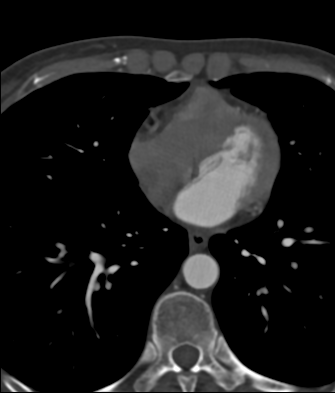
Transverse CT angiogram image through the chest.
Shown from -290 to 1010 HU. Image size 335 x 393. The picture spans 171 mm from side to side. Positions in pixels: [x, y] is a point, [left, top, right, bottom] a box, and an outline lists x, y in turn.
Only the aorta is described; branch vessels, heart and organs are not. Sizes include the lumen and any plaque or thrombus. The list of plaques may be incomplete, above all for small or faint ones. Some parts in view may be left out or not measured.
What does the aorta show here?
[{"segment": "descending aorta", "location": "outline [196, 255, 209, 257, 216, 267, 215, 278, 207, 286, 195, 287, 186, 279, 186, 263]", "finding": "not aneurysmal, dissected or narrowed", "size": "measuring 17 by 16 mm"}]